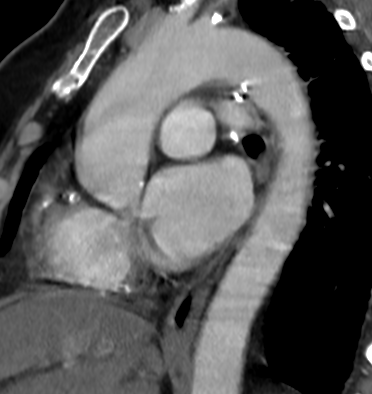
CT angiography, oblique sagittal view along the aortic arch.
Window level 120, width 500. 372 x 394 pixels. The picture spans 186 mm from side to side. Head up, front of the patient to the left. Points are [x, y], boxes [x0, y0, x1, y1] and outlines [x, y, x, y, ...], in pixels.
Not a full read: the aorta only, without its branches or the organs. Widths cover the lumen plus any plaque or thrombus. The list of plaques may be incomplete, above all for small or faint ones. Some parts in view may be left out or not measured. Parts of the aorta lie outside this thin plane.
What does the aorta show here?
Aorta from the ascending part to the diaphragm [65, 21, 316, 393]: no dissection or stenosis seen; the true width is hard to judge on this cut, up to about 34 mm wide on this picture. Non-calcified plaque or thrombus: outline [310, 165, 315, 165, 316, 168, 310, 180, 311, 195, 305, 199, 305, 186, 308, 182, 306, 175]. Calcified plaque: [237, 97].